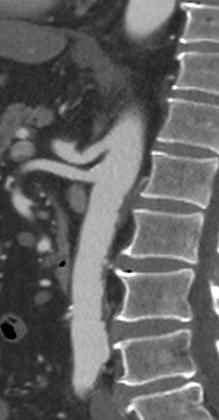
Sagittal CT angiogram reformat of the abdominal aorta.
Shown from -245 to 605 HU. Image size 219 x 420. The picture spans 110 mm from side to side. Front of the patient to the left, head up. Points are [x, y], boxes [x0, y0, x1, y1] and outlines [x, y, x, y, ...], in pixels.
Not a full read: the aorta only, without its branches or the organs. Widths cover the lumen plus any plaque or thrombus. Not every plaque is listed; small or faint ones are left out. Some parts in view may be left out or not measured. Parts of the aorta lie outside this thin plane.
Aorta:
Descending thoracic aorta [127, 0, 174, 35]: single lumen, without aneurysm or stenosis, greatest width here about 17 mm. Non-calcified wall material: [156, 31], near 90 HU.
Abdominal aorta outline [127, 117, 139, 121, 140, 157, 125, 212, 100, 265, 109, 309, 103, 330, 111, 351, 89, 386, 76, 386, 69, 310, 76, 245, 96, 185, 92, 169, 105, 160, 110, 150, 103, 149, 104, 141]: not aneurysmal, dissected or narrowed, cut off-center by this plane. Non-calcified wall material: outline [102, 296, 105, 298, 107, 310, 104, 322, 100, 320]; [121, 211]. Wall calcification: [71, 307].
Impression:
No aneurysm, dissection or stenosis here. Atherosclerosis, with calcified and non-calcified wall material.